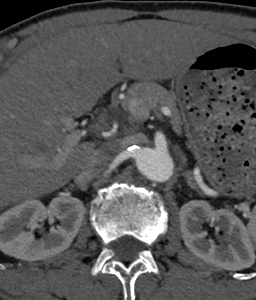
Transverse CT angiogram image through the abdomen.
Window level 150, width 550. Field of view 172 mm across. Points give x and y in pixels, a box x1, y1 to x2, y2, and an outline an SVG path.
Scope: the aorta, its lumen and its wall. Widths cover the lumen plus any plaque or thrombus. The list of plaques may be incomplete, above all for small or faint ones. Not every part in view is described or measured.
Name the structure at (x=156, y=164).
Patent lumen of the abdominal aorta.
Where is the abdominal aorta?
x1=137 y1=148 x2=172 y2=180.
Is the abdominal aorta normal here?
Single lumen, without aneurysm or stenosis.
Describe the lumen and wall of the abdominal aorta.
Patent lumen: near 260 HU.
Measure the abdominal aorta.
Diameter about 23 mm.